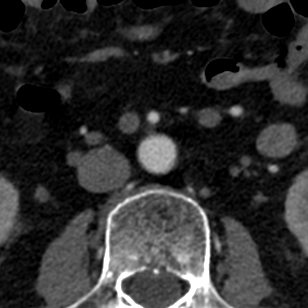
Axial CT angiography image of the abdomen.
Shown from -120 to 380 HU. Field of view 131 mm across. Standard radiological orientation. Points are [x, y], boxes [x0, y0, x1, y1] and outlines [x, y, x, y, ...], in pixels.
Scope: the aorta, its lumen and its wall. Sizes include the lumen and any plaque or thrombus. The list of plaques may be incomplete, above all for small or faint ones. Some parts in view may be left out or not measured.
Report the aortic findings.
Abdominal aorta: [140, 138, 174, 170]
- finding: no aneurysm, dissection or stenosis
- size: 15 x 14 mm
- patent lumen: about 210 HU